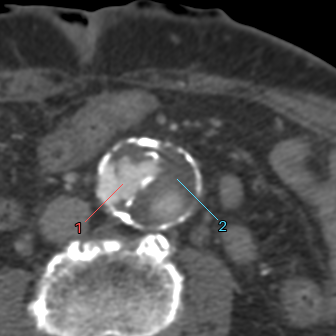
CT angiography of the abdomen, axial slice.
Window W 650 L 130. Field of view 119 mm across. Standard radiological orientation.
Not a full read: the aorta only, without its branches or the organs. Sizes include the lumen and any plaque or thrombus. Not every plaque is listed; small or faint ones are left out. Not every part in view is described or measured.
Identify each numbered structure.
1. Patent lumen of the abdominal aorta.
2. Non-calcified wall material in the abdominal aorta.
Aneurysm of the abdominal aorta. Calcified and non-calcified wall material.